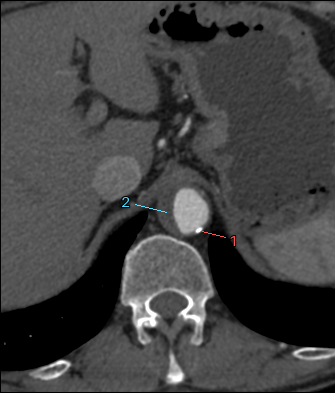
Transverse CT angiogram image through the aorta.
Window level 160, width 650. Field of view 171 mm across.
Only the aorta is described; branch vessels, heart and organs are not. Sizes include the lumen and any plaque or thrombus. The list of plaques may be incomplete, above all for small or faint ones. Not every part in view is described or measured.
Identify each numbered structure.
1. Calcified plaque in the aorta.
2. Non-calcified wall material in the aorta.
No aneurysm, dissection or stenosis here. Calcified plaque and non-calcified plaque or thrombus.